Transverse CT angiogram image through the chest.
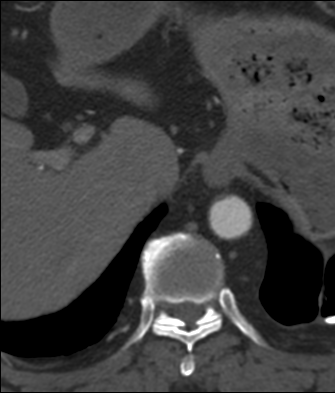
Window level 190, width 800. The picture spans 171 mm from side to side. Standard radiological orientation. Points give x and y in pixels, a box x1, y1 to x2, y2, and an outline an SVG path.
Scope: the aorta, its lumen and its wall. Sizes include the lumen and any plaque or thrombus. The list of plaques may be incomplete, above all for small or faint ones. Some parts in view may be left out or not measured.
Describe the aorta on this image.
Descending aorta: x1=211 y1=195 x2=249 y2=236
- finding: not aneurysmal, dissected or narrowed
- size: 22 x 20 mm
- patent lumen: near 290 HU
- non-calcified plaque or thrombus: (x=221, y=198), on the right anterior side, near 60 HU